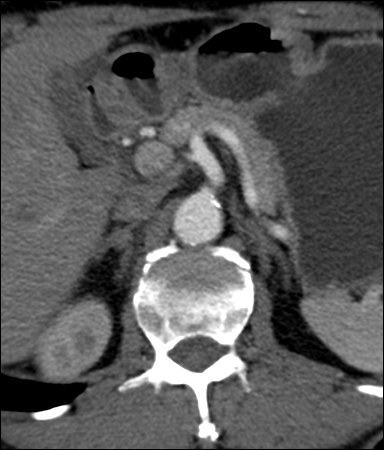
CT angiography of the aorta, axial slice.
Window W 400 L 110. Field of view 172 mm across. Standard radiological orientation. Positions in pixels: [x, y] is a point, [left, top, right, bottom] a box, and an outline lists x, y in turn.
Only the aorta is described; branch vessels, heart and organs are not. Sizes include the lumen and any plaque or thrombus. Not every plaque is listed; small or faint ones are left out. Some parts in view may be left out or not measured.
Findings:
Aorta [176, 195, 219, 243]: no aneurysm, dissection or stenosis, measuring 23 by 20 mm. Patent lumen: near 210 HU. Calcified plaque: [217, 205], on the left anterior side.
Impression:
No aneurysm, dissection or stenosis here. Aortic wall calcification.